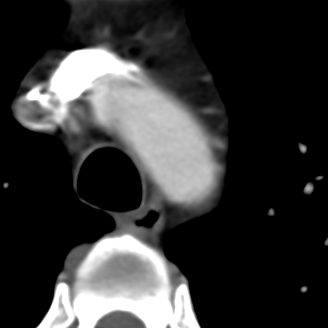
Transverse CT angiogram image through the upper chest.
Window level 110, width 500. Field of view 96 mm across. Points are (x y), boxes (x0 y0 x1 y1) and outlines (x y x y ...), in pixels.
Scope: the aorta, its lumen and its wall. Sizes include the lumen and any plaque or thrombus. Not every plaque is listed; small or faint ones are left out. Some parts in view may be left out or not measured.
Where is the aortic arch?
Outline (103 74 131 74 142 88 156 90 198 127 212 165 212 180 202 193 188 200 172 197 118 125 95 116 89 86).
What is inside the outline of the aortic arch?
Contrast-filled lumen: about 230 HU.
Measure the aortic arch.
Seen along its length, about 18 mm in width.
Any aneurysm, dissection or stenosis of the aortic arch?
Normal.